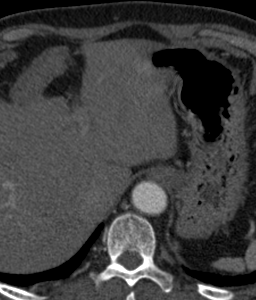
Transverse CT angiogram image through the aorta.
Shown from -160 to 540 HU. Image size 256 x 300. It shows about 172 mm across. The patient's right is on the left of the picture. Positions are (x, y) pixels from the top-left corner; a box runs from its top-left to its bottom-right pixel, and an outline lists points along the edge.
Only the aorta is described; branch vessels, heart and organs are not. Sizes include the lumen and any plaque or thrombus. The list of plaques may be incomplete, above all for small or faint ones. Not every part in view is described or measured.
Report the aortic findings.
Aorta (133, 182)-(165, 213): not aneurysmal, dissected or narrowed, measuring 24 by 20 mm.